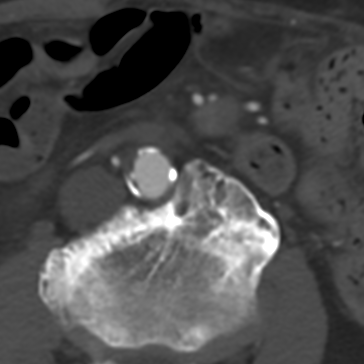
Axial CT angiogram image of the abdomen.
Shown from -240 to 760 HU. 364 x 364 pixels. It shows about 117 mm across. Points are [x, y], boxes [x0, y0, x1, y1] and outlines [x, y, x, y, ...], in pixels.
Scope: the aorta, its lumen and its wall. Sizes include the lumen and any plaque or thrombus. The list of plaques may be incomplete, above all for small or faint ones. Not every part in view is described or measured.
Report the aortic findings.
Abdominal aorta [128, 154, 175, 197]: single lumen, without aneurysm or stenosis, measuring 16 by 13 mm. Contrast-filled lumen: outline [149, 156, 163, 157, 169, 167, 165, 186, 156, 194, 141, 189, 136, 174, 136, 159, 146, 160]. Wall calcification: [135, 191], on the right posterior side; [173, 174], on the left side.